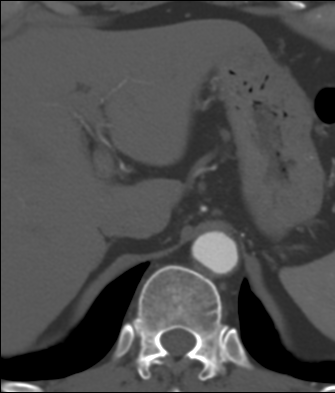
CT angiogram of the aorta, axial slice.
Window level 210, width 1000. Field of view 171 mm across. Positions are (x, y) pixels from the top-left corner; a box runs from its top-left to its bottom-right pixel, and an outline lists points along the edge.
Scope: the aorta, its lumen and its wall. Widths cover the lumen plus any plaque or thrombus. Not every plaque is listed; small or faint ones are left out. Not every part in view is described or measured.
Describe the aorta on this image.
Aorta (193, 231)-(237, 273): single lumen, without aneurysm or stenosis, 24 x 22 mm.